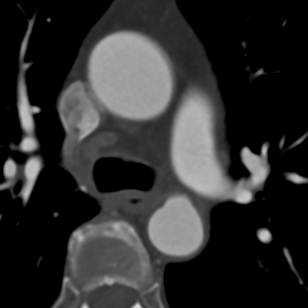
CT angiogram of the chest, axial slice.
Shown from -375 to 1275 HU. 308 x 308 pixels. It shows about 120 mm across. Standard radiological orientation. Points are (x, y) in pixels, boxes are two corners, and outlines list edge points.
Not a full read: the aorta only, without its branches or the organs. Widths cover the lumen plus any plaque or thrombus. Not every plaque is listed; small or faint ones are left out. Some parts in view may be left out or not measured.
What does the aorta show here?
Ascending aorta: (87, 31)-(174, 120)
- finding: borderline in width, below aneurysm size; no dissection or stenosis
- size: measuring 37 by 34 mm
Descending aorta: (147, 193)-(203, 256)
- finding: no aneurysm, dissection or stenosis
- size: diameter about 23 mm
- contrast-filled lumen: near 630 HU